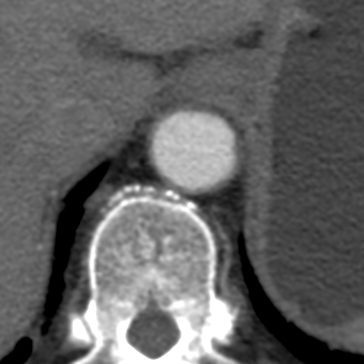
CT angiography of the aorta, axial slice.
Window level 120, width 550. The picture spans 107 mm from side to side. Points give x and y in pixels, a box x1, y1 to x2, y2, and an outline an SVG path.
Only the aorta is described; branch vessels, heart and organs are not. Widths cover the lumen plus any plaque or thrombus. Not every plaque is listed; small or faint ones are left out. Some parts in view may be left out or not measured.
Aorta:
Aorta x1=148 y1=101 x2=241 y2=194: no aneurysm, dissection or stenosis, 27 x 27 mm. Patent lumen: outline M176 113L218 117L232 131V168L213 185L183 187L158 169L153 138L160 124Z. Non-calcified wall material: outline M188 101L220 108L234 127L204 112L169 114V108Z, on the anterior side; (x=237, y=146), on the left side.
Conclusion:
No aneurysm, dissection or stenosis here. Atherosclerosis, with non-calcified plaque or thrombus.